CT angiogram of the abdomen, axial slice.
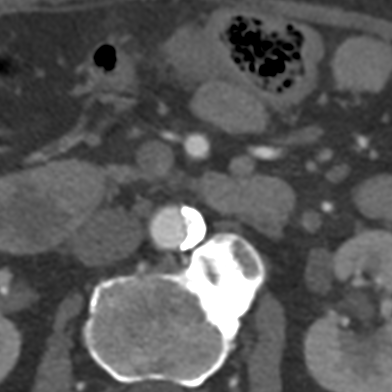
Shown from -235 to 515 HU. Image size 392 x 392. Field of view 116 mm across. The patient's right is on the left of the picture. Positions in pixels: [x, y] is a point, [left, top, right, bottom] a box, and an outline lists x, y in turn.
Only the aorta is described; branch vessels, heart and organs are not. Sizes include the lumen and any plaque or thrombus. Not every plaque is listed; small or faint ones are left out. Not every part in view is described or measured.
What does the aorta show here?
Abdominal aorta outline [180, 206, 191, 206, 203, 220, 203, 239, 189, 250, 161, 246, 152, 234, 156, 216, 167, 208]: single lumen, without aneurysm or stenosis, 16 x 13 mm. Patent lumen: outline [167, 208, 175, 208, 185, 223, 187, 236, 179, 246, 162, 246, 152, 234, 156, 216], on the right side, about 300 HU. Wall calcification: [192, 232], on the left side.